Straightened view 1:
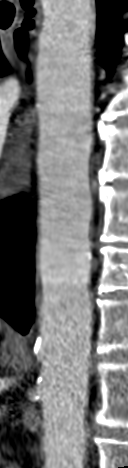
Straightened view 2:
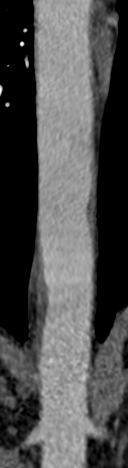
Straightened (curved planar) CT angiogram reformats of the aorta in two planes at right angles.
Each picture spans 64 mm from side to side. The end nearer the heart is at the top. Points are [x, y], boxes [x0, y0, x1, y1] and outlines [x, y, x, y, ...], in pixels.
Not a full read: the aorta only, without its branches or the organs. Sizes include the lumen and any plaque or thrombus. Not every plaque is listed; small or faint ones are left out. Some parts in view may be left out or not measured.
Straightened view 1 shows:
Aorta from the descending thoracic part to the abdominal part [33, 0, 94, 467]: no dissection or stenosis seen; the true width is hard to judge on this cut, greatest width here about 28 mm. Non-calcified wall material: outline [36, 273, 40, 277, 42, 287, 38, 309, 35, 307]; outline [36, 3, 40, 4, 43, 16, 41, 30, 37, 37, 34, 36]; [91, 231]. Wall calcification: [37, 344]; [39, 379]; [88, 254].
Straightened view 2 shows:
Aorta from the descending thoracic part to the abdominal part [33, 0, 94, 467]: mildly dilated near the diaphragm, up to about 29 mm wide on this picture. Non-calcified wall material: [38, 341]; [41, 305].
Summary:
Mild dilatation of the aorta. Atherosclerosis, with calcified plaque and non-calcified plaque or thrombus.